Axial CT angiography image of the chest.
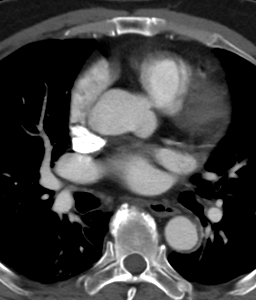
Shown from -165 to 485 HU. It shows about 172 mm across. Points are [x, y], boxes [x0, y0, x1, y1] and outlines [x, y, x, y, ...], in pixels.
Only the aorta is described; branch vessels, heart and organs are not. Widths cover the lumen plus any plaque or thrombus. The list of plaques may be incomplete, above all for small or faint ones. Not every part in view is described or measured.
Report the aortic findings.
Descending thoracic aorta outline [183, 215, 194, 217, 202, 227, 202, 241, 193, 251, 175, 250, 166, 237, 166, 227, 169, 222]: no aneurysm, dissection or stenosis, 26 x 25 mm. Lumen: outline [177, 217, 187, 219, 195, 228, 197, 239, 195, 244, 190, 248, 175, 248, 169, 243, 166, 237, 166, 227, 171, 220]. Non-calcified wall material: outline [184, 215, 194, 217, 202, 227, 202, 241, 193, 251, 181, 250, 190, 249, 196, 244, 198, 239, 195, 226, 184, 217], on the left side.